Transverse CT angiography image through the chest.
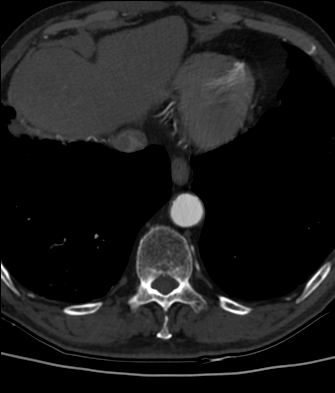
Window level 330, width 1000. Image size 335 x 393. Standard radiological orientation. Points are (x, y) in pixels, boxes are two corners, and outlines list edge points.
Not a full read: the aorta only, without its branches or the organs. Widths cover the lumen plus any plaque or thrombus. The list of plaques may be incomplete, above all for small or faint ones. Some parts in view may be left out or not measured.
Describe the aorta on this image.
Descending aorta (172, 195)-(201, 224): not aneurysmal, dissected or narrowed.